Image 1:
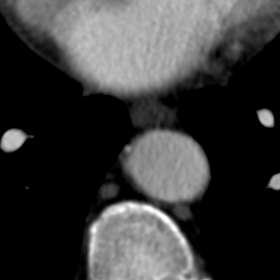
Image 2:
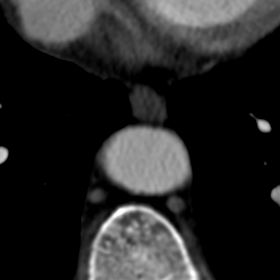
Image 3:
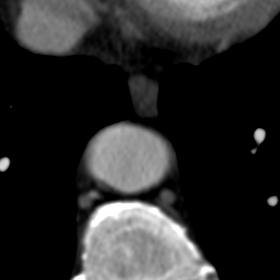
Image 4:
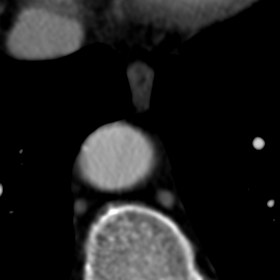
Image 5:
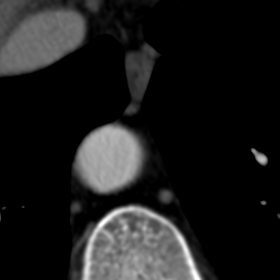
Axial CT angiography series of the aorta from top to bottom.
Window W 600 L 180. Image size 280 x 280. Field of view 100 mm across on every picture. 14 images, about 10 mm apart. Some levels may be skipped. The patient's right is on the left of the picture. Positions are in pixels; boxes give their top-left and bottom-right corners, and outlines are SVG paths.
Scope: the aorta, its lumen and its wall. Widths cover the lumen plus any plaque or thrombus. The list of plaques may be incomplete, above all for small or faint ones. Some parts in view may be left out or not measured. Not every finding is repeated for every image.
Image 5. Descending aorta x1=76 y1=126 x2=148 y2=192: not aneurysmal, dissected or narrowed, 27 x 22 mm. Patent lumen: (x=109, y=157). Non-calcified wall material: (x=144, y=158), along the left wall.
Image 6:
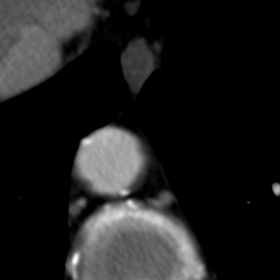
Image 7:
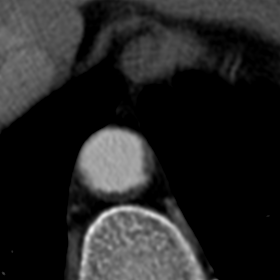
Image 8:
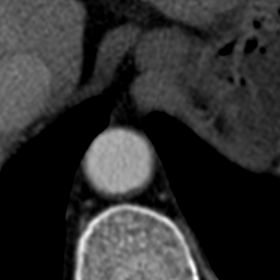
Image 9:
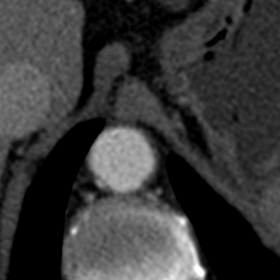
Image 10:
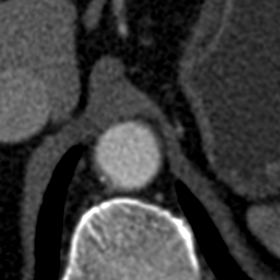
Image 9. Aorta x1=91 y1=130 x2=160 y2=191: no aneurysm, dissection or stenosis, about 24 mm across. Non-calcified wall material: (x=148, y=179), on the left posterior side; (x=156, y=155), on the left side.
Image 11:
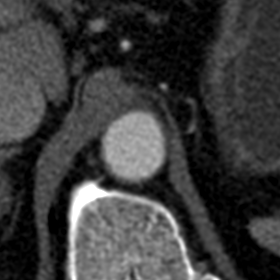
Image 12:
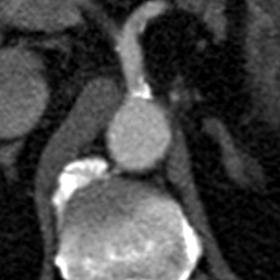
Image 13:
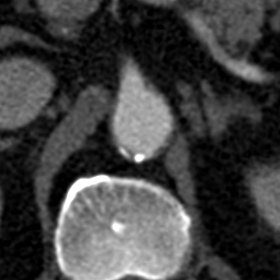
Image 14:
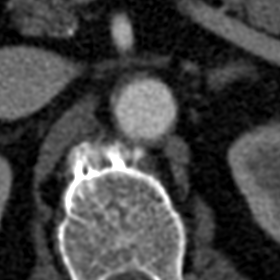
Image 14. Abdominal aorta x1=108 y1=75 x2=177 y2=144: not aneurysmal, dissected or narrowed, about 24 mm across. Patent lumen: (x=145, y=109). Non-calcified wall material: (x=112, y=107), along the right wall; (x=142, y=140), on the posterior side.
Conclusion:
No aneurysm, dissection or stenosis on these images. Calcified and non-calcified wall material.